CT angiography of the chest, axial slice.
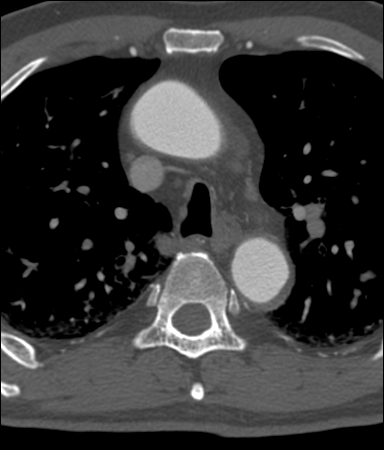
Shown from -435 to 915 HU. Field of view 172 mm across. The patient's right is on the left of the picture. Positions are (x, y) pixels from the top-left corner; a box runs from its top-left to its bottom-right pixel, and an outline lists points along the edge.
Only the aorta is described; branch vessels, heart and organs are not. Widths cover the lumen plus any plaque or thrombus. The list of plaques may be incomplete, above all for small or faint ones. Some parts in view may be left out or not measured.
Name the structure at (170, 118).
Lumen of the ascending aorta.
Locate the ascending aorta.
(132, 81)-(219, 158).
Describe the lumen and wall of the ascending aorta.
Lumen: about 530 HU.
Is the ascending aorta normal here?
Not aneurysmal, dissected or narrowed.
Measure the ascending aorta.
About 32 mm wide, cut at a slant.
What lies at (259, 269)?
Lumen of the descending thoracic aorta.
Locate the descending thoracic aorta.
(233, 239)-(287, 302).
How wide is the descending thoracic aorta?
28 x 24 mm.
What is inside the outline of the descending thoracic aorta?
Lumen: near 500 HU.
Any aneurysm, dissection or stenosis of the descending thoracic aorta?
Single lumen, without aneurysm or stenosis.